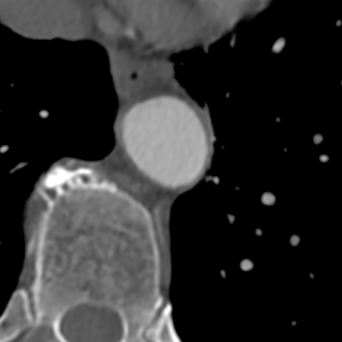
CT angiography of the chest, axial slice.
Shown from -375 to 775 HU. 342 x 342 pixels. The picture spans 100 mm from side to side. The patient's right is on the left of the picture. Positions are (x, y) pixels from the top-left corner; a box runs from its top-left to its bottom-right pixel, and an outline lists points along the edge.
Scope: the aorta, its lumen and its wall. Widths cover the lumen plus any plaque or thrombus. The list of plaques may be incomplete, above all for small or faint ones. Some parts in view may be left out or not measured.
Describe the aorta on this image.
Descending thoracic aorta (125, 99)-(205, 183): single lumen, without aneurysm or stenosis, 27 x 22 mm. Contrast-filled lumen: about 390 HU.